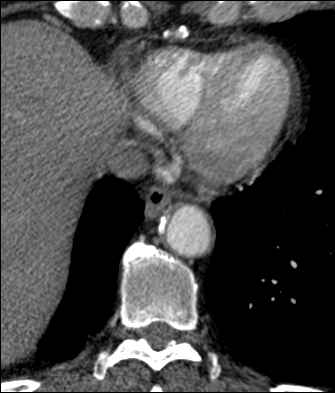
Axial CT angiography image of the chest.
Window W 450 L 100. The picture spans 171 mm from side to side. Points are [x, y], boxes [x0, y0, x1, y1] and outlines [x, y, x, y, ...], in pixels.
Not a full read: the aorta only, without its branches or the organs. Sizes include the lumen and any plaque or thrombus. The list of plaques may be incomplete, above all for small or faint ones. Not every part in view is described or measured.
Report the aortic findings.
Descending aorta [159, 204, 213, 254]: no aneurysm, dissection or stenosis, measuring 28 by 26 mm. Lumen: outline [186, 206, 194, 207, 205, 219, 207, 244, 202, 252, 179, 253, 168, 241, 168, 228, 173, 216]. Non-calcified plaque or thrombus: outline [201, 207, 210, 216, 213, 223, 211, 238, 208, 237, 206, 219, 199, 211], along the left wall, about 50 HU. Calcified plaque: [163, 220], on the right side.